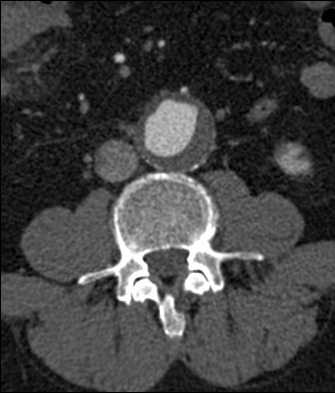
CT angiography of the abdomen, axial slice.
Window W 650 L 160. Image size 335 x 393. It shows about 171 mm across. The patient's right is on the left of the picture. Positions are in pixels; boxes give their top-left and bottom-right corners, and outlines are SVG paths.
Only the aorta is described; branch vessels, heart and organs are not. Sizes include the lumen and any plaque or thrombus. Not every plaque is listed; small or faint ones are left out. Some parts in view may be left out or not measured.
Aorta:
Abdominal aorta outline M172 90L189 93L202 101L213 117L215 128L213 149L206 160L198 167L177 172L164 171L152 165L140 153L134 134L136 117L144 104L152 97Z: aneurysmal dilatation, diameter about 42 mm. Contrast-filled lumen: outline M167 100L193 106L197 113L192 135L184 148L172 155L164 156L155 154L145 145V125L148 118Z. Non-calcified plaque or thrombus: (x=197, y=146), around most of the circumference.
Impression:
Aneurysm of the abdominal aorta. Non-calcified plaque or thrombus.